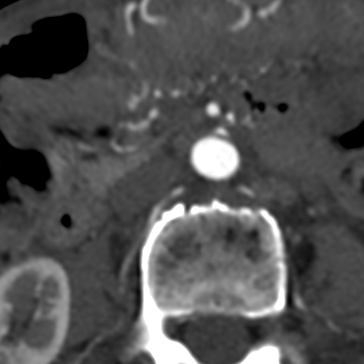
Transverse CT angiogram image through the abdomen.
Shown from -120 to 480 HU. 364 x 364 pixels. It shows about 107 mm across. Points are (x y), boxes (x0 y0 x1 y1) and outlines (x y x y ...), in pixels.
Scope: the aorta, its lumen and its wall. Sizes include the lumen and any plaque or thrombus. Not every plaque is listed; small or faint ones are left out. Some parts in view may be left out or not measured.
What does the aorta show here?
[{"segment": "abdominal aorta", "location": "(194 140 236 176)", "finding": "no aneurysm, dissection or stenosis", "size": "measuring 13 by 11 mm", "lumen": "near 490 HU"}]